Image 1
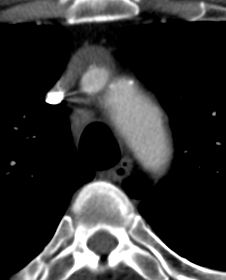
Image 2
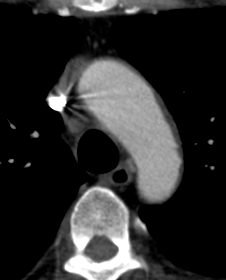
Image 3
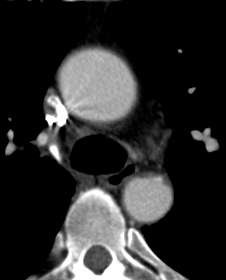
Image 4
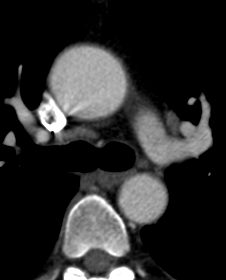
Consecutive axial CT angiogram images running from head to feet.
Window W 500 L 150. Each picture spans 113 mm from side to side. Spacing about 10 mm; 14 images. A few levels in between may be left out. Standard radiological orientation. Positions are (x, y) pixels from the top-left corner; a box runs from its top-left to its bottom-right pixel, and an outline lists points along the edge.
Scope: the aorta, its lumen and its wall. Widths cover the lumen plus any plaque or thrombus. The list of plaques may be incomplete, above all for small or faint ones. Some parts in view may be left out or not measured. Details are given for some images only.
Image 2. Aortic arch outline (96, 61) (116, 62) (138, 76) (150, 89) (163, 120) (170, 129) (179, 165) (173, 187) (162, 198) (148, 198) (143, 193) (140, 189) (139, 169) (135, 158) (88, 107) (81, 96) (78, 84) (82, 73): no aneurysm, dissection or stenosis, cut lengthwise, about 28 mm wide.
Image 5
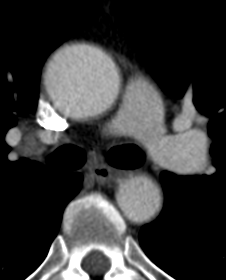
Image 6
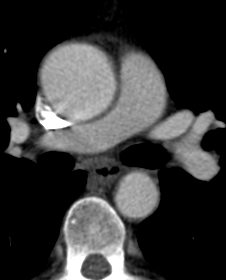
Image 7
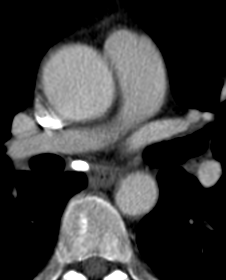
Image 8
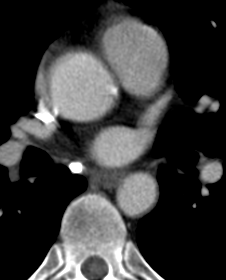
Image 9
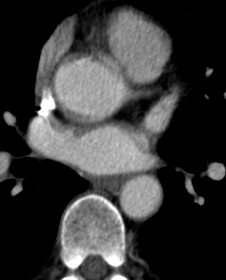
Image 6. Ascending aorta (43, 43)-(115, 120): borderline in width, below aneurysm size; no dissection or stenosis, 39 x 36 mm. Descending thoracic aorta (116, 172)-(156, 217): not aneurysmal, dissected or narrowed, measuring 23 by 20 mm.
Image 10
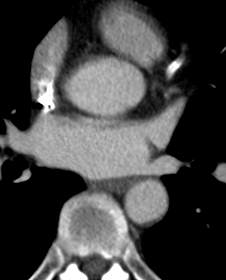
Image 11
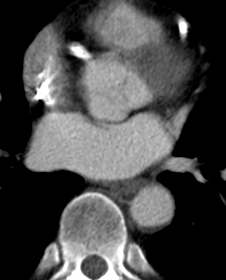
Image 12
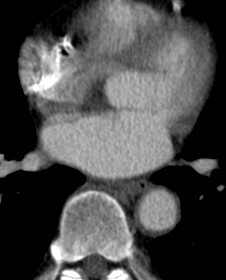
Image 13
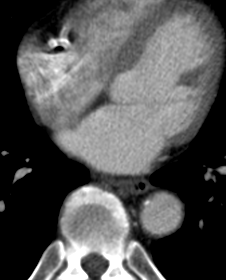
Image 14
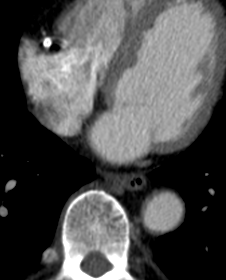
Image 14. Descending thoracic aorta (145, 194)-(181, 229): no aneurysm, dissection or stenosis, 20 x 17 mm.
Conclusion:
Borderline calibre of the ascending aorta, seen from images 3 to 7. No dissection or stenosis on these images. Atherosclerosis, with calcified and non-calcified wall material.